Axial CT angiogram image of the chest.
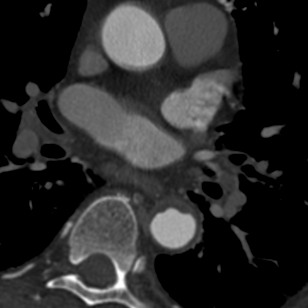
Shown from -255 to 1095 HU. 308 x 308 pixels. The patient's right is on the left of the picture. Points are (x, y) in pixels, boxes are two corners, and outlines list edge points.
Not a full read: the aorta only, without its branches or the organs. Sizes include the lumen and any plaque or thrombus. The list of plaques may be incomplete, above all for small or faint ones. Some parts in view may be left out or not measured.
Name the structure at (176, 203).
Wall thickening in the descending thoracic aorta.
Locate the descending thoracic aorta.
Outline (167, 197) (183, 199) (195, 215) (193, 234) (185, 244) (177, 248) (162, 244) (153, 235) (150, 227) (151, 210) (157, 202).
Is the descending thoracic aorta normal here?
Non-enhancing thickening of the wall.
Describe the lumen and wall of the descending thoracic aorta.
Lumen: outline (170, 208) (182, 214) (189, 214) (195, 222) (190, 239) (177, 248) (162, 244) (153, 235) (150, 227) (158, 213) (164, 213), on the posterior side, 70% of the cross-section. Wall thickening: outline (167, 197) (183, 199) (193, 209) (193, 214) (182, 213) (170, 207) (150, 217) (155, 204), on the anterior side.